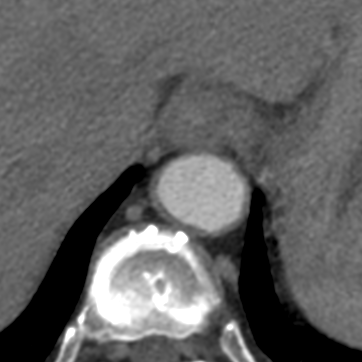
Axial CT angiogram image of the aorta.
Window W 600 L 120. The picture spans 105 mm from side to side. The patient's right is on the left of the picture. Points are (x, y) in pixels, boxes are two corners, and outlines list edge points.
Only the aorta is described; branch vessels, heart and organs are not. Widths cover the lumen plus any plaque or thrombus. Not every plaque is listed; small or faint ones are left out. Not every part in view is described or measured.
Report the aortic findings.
Aorta: outline (192, 156) (220, 160) (242, 182) (239, 212) (227, 224) (216, 228) (190, 224) (164, 205) (160, 179) (174, 163)
- finding: not aneurysmal, dissected or narrowed
- size: 25 x 21 mm
- lumen: about 230 HU